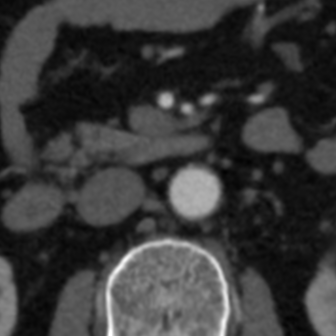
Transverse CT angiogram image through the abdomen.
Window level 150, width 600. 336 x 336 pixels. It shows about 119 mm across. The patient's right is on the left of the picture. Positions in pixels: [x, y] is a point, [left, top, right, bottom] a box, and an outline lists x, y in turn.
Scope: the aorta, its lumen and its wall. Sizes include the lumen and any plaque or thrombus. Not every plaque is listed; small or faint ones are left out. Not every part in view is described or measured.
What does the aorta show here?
Abdominal aorta [172, 169, 216, 214]: single lumen, without aneurysm or stenosis, measuring 16 by 16 mm.